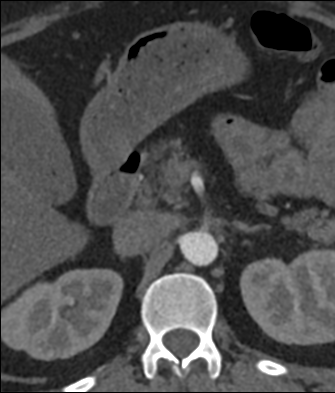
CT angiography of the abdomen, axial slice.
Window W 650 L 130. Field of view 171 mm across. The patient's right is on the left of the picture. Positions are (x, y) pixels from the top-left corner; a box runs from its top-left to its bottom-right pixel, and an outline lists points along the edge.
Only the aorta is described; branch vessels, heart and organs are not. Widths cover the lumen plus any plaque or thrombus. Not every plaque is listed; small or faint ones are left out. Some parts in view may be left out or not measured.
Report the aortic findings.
Abdominal aorta: outline (189, 233) (204, 233) (214, 241) (215, 256) (206, 264) (192, 262) (185, 256) (181, 248) (181, 238)
- finding: normal
- size: 19 x 16 mm